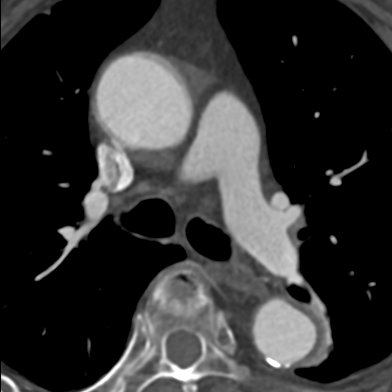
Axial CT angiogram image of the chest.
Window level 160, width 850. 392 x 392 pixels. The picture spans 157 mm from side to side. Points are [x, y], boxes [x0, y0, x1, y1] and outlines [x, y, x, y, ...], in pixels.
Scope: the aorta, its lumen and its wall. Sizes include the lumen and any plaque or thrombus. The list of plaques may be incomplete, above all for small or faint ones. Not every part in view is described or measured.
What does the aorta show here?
Ascending aorta [97, 56, 189, 146]: borderline calibre; not dissected or narrowed, about 37 mm across. Contrast-filled lumen: about 350 HU.
Descending thoracic aorta [255, 301, 323, 367]: no aneurysm, dissection or stenosis, diameter about 27 mm. Contrast-filled lumen: outline [271, 301, 283, 301, 306, 316, 315, 330, 315, 338, 308, 352, 284, 365, 262, 352, 255, 341, 257, 315]. Non-calcified wall material: outline [288, 301, 303, 306, 320, 323, 323, 333, 320, 350, 301, 364, 295, 361, 309, 352, 316, 338, 316, 330, 309, 318, 291, 307], on the left side. Wall calcification: [274, 363], on the right posterior side.